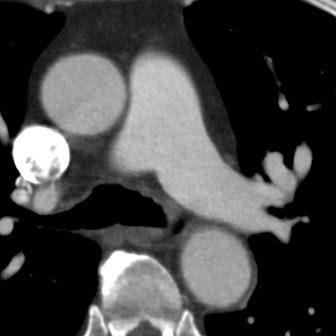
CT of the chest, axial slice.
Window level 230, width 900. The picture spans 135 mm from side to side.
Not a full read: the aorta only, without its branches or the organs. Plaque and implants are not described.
The image passes through the ascending aorta and descending aorta.
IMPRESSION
Contrast-enhanced, arterial phase. Attenuation in the aorta is near 350 HU. No aneurysm or dissection.